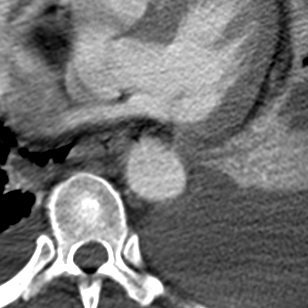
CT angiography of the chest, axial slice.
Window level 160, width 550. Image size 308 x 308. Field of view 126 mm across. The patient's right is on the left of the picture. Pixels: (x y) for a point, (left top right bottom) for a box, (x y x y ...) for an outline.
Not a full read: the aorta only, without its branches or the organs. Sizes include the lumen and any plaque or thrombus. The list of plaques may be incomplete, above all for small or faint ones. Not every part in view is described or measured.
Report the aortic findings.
Descending aorta outline (141 140 154 140 165 148 172 148 179 155 185 173 185 187 170 201 149 200 140 196 127 183 127 154): single lumen, without aneurysm or stenosis, 27 x 23 mm.